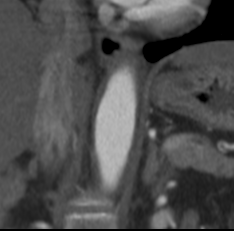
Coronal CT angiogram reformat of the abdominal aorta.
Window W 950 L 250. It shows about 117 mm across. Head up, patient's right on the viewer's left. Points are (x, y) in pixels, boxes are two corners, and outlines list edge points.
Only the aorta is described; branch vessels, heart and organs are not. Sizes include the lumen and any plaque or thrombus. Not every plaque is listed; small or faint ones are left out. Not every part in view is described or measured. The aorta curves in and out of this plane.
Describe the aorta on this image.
Aorta from the diaphragm to the abdominal part: (95, 69)-(135, 186)
- finding: no aneurysm, dissection or stenosis
- size: greatest width here about 20 mm
- non-calcified wall material: outline (106, 80) (108, 81) (106, 89) (103, 96) (99, 97) (101, 83), about 50 HU